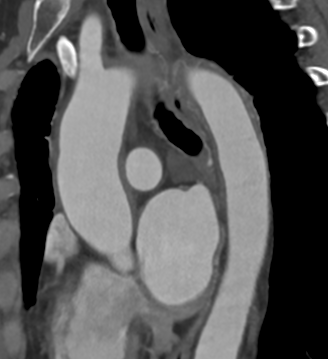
Oblique sagittal (candy-cane) CT angiogram reformat of the thoracic aorta.
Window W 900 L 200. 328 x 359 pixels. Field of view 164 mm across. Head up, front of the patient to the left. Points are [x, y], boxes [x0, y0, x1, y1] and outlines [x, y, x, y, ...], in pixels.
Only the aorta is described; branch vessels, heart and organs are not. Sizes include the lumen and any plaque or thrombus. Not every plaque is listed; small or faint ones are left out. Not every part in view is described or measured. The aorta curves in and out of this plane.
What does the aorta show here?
Aorta from the ascending part to the descending thoracic part outline [176, 58, 208, 60, 231, 76, 255, 115, 261, 141, 264, 248, 234, 358, 195, 358, 228, 270, 231, 239, 216, 169, 218, 145, 189, 102, 197, 100, 184, 97, 186, 89, 173, 78, 134, 81, 116, 156, 129, 211, 65, 211, 60, 197, 60, 127, 80, 70, 100, 60, 147, 64]: not aneurysmal, dissected or narrowed, greatest width here about 30 mm. Non-calcified plaque or thrombus: outline [176, 58, 208, 60, 230, 76, 254, 122, 217, 72, 189, 71, 193, 99, 173, 78, 133, 79, 132, 71, 171, 75, 178, 71, 148, 63]; outline [195, 102, 199, 103, 210, 131, 202, 124, 195, 110]; [223, 191].